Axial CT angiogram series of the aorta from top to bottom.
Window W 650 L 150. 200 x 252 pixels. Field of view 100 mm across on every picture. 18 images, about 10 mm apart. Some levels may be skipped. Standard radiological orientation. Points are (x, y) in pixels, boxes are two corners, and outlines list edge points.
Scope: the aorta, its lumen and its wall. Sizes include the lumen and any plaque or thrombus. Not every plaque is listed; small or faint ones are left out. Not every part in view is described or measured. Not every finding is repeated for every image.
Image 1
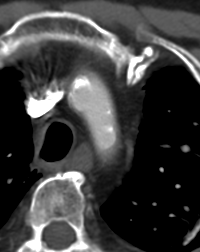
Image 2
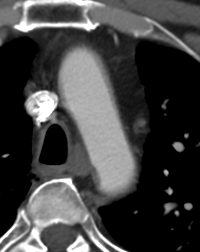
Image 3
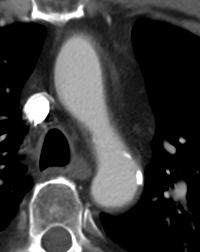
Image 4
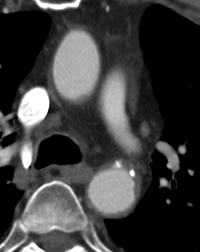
Image 2. Aortic arch outline (77, 50) (87, 51) (96, 63) (132, 159) (131, 176) (123, 186) (116, 189) (106, 190) (101, 186) (100, 176) (90, 158) (80, 125) (66, 103) (61, 70) (68, 56): not aneurysmal, dissected or narrowed, cut lengthwise, about 21 mm wide.
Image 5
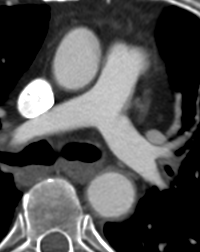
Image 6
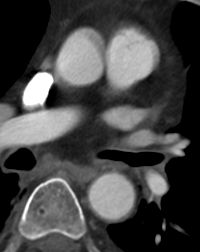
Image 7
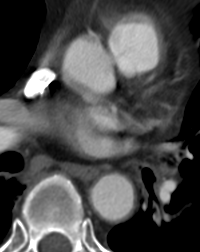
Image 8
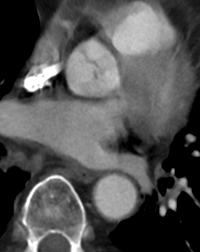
Image 5. Ascending aorta (54, 28)-(97, 88): not aneurysmal, dissected or narrowed, short axis about 21 mm (oblique cut). Descending aorta (81, 170)-(138, 223): not aneurysmal, dissected or narrowed, about 24 mm wide, cut at a slant. Lumen: (111, 194). Non-calcified plaque or thrombus: (84, 191), along the right wall; (122, 217), on the left posterior side.
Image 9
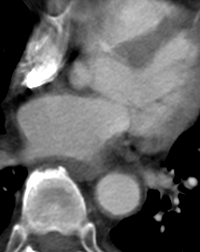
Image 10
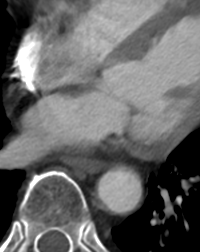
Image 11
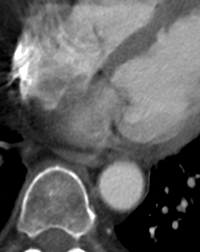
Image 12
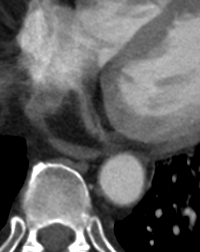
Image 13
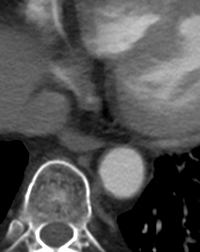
Image 12. Descending aorta (101, 155)-(142, 203): not aneurysmal, dissected or narrowed, measuring 24 by 21 mm.
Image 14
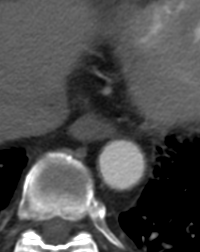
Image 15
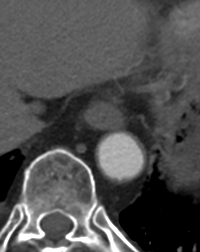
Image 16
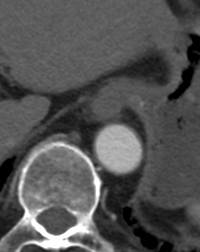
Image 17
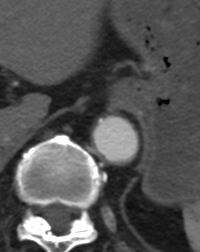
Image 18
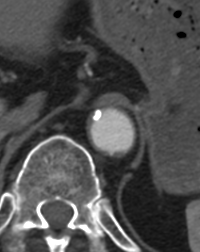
Image 15. Aorta (100, 134)-(142, 176): not aneurysmal, dissected or narrowed, measuring 23 by 21 mm.
IMPRESSION
No dissection or stenosis on these images. Atherosclerosis, with calcified plaque and non-calcified plaque or thrombus.